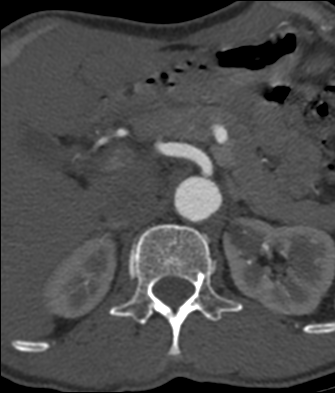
Transverse CT angiogram image through the abdomen.
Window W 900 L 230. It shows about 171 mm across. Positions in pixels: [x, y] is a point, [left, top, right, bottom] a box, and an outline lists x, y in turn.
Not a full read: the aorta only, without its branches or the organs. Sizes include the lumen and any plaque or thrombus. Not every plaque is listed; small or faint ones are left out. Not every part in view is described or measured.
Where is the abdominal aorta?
[177, 178, 219, 219].
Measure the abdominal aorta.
22 x 21 mm.
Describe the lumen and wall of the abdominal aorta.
Contrast-filled lumen: near 430 HU.
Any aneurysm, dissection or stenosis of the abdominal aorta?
Not aneurysmal, dissected or narrowed.